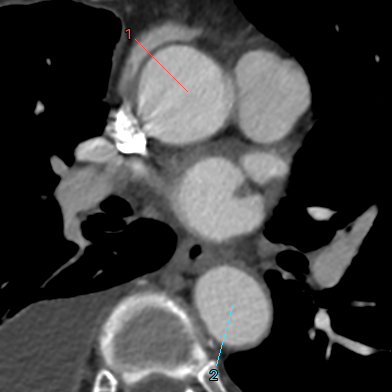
CT angiogram of the chest, axial slice.
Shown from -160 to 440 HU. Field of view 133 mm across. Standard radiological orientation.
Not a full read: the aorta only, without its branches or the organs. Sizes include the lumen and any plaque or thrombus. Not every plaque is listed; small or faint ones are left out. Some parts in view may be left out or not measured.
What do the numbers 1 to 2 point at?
1. Lumen of the proximal ascending aorta.
2. Lumen of the descending aorta.
No aneurysm, dissection or stenosis here.